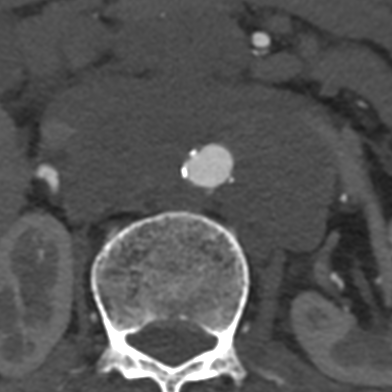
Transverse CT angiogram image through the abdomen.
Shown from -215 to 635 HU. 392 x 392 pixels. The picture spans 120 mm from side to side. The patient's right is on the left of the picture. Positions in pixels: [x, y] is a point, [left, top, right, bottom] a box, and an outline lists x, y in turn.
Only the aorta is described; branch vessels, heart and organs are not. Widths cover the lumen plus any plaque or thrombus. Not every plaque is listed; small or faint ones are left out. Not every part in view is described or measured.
Aorta:
Abdominal aorta [181, 145, 232, 190]: single lumen, without aneurysm or stenosis, measuring 16 by 14 mm. Wall calcification: [184, 172], along the right wall; [193, 153], on the right anterior side.
Summary:
No aneurysm, dissection or stenosis here. Atherosclerosis, with calcified plaque.